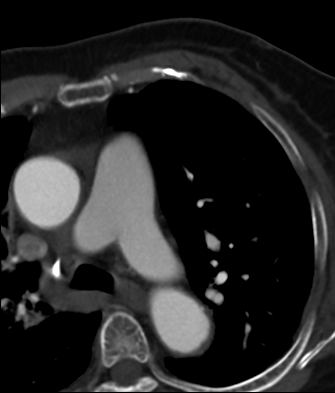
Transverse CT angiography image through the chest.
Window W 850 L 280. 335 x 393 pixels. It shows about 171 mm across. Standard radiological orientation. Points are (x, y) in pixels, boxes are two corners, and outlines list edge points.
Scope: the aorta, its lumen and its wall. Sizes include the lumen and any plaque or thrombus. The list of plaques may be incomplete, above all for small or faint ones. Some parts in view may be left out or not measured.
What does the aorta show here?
Ascending aorta (13, 156)-(80, 228): borderline calibre; not dissected or narrowed, about 36 mm across.
Descending thoracic aorta (149, 287)-(214, 355): single lumen, without aneurysm or stenosis, about 28 mm wide, cut at a slant. Contrast-filled lumen: about 420 HU. Non-calcified wall material: outline (211, 328) (214, 329) (211, 344) (202, 353) (197, 354) (202, 343) (210, 335), on the left posterior side; (209, 312), on the left side.